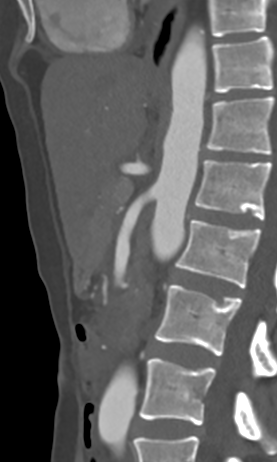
CT angiography of the abdomen, sagittal view.
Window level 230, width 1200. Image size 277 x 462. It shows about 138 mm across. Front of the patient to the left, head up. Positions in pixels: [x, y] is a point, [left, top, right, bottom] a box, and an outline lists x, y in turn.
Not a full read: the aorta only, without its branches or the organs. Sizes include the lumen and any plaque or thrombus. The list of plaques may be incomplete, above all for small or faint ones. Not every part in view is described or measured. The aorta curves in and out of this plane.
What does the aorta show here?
[{"segment": "aorta from the diaphragm to the abdominal part", "location": "outline [192, 36, 200, 38, 204, 64, 204, 83, 200, 104, 201, 126, 195, 172, 185, 200, 180, 242, 170, 255, 160, 257, 156, 252, 154, 242, 155, 216, 158, 208, 155, 190, 163, 168, 166, 137, 173, 120, 173, 71, 182, 48]", "finding": "not aneurysmal, dissected or narrowed", "size": "greatest width here about 16 mm"},
{"segment": "abdominal aorta", "location": "[99, 374, 134, 442]", "finding": "no aneurysm, dissection or stenosis", "size": "greatest width here about 16 mm"}]